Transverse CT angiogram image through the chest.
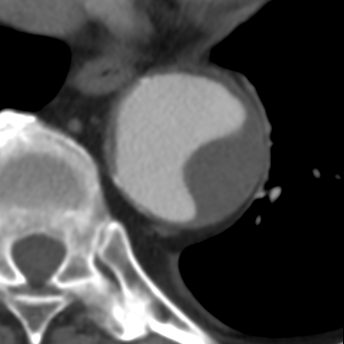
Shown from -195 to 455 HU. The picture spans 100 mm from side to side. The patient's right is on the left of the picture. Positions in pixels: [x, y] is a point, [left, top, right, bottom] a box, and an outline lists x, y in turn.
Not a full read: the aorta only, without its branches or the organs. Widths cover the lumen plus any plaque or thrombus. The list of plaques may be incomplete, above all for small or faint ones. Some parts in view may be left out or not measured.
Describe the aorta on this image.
Descending thoracic aorta: [109, 72, 265, 223]
- finding: aneurysmal
- size: 47 x 44 mm
- contrast-filled lumen: outline [165, 75, 218, 84, 240, 103, 244, 112, 235, 129, 199, 143, 184, 159, 180, 167, 182, 184, 194, 205, 194, 213, 184, 221, 160, 216, 132, 200, 119, 184, 116, 162, 123, 103, 146, 78], on the right anterior side
- non-calcified wall material: [113, 143], on the right side; [222, 174], on the left posterior side